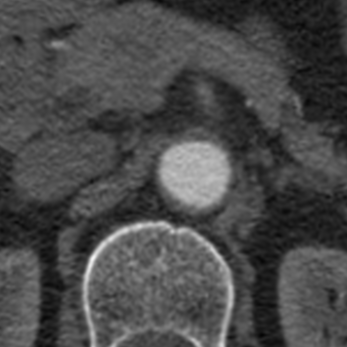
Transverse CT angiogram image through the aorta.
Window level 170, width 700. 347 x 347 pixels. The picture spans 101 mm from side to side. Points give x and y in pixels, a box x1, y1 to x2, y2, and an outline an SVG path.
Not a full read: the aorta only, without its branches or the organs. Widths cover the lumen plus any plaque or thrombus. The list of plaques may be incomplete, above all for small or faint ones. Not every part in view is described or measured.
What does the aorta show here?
Aorta: x1=160 y1=127 x2=232 y2=216
- finding: single lumen, without aneurysm or stenosis
- size: diameter about 24 mm
- patent lumen: (x=196, y=173), about 300 HU
- non-calcified wall material: (x=191, y=210), along the posterior wall; (x=196, y=134), on the anterior side